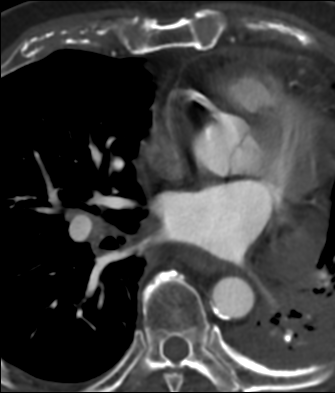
Axial CT angiography image of the chest.
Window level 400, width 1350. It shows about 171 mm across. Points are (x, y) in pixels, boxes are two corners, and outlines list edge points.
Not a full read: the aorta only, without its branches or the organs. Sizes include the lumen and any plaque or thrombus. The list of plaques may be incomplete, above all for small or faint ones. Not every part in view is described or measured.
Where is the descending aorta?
Outline (225, 278) (241, 279) (252, 292) (252, 305) (248, 311) (232, 320) (222, 319) (210, 306) (215, 287) (220, 280).
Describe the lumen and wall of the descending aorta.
Patent lumen: about 630 HU. Wall calcification: (216, 311), along the right posterior wall.
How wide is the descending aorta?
About 22 mm across.
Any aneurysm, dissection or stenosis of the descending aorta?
No aneurysm, dissection or stenosis.